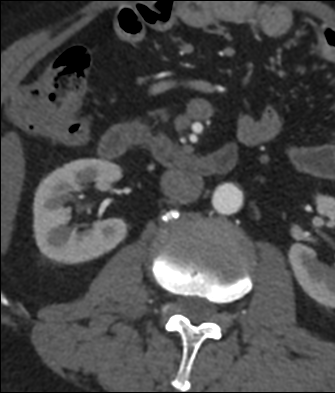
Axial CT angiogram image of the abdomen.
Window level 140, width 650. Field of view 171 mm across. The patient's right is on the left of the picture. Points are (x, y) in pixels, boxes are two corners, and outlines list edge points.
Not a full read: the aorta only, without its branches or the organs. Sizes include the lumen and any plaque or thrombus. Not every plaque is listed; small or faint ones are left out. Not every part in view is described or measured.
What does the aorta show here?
Abdominal aorta outline (224, 185) (232, 185) (241, 194) (239, 206) (230, 213) (222, 213) (214, 205) (214, 195): single lumen, without aneurysm or stenosis, about 15 mm across.